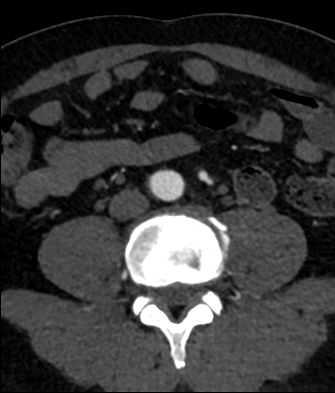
Axial CT angiogram image of the abdomen.
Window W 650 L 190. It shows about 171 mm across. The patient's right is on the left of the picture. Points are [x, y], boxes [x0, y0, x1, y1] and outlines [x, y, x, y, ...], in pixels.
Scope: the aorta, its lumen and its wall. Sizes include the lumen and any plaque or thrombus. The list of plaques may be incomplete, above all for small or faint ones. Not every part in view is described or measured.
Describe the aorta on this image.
Abdominal aorta outline [165, 170, 175, 172, 181, 177, 182, 190, 176, 198, 161, 198, 153, 193, 151, 188, 151, 177, 157, 172]: no aneurysm, dissection or stenosis, diameter about 16 mm.